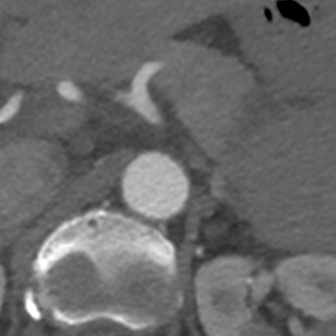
Transverse CT angiogram image through the aorta.
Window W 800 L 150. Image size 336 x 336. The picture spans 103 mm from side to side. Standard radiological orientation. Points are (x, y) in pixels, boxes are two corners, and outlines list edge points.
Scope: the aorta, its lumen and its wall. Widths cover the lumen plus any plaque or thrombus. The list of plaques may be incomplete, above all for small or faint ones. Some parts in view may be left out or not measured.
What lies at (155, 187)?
Contrast-filled lumen of the aorta.
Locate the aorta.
Outline (141, 156) (165, 156) (186, 179) (186, 196) (181, 206) (165, 217) (146, 215) (125, 197) (127, 170).
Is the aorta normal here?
Normal.
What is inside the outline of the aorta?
Contrast-filled lumen: about 310 HU.
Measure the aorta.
About 19 mm across.